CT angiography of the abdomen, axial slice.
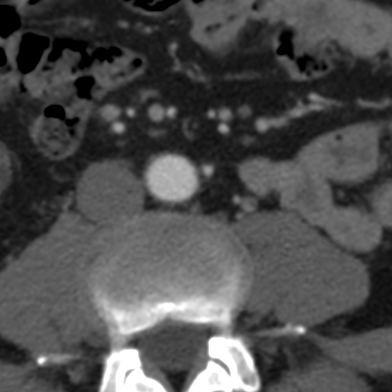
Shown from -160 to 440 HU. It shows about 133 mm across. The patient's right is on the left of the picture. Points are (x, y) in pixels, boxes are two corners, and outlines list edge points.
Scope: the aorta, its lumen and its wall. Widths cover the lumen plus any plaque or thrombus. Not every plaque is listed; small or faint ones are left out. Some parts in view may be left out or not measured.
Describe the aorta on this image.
Abdominal aorta (147, 156)-(194, 199): normal, 16 x 15 mm.